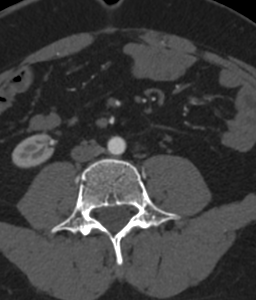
Transverse CT angiography image through the abdomen.
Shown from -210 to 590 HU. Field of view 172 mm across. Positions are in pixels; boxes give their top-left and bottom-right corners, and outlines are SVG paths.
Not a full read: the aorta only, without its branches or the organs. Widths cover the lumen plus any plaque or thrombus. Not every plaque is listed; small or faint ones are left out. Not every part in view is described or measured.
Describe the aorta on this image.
Abdominal aorta outline M113 138H120L124 143V148L120 153H112L108 149V143Z: normal, about 11 mm across. Contrast-filled lumen: near 320 HU.